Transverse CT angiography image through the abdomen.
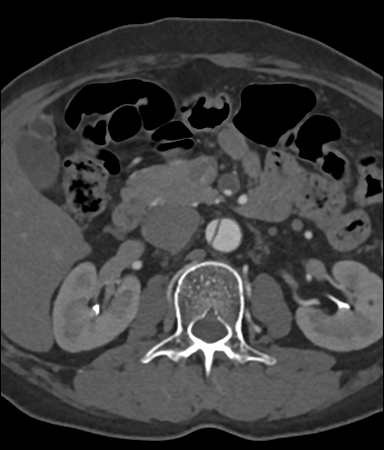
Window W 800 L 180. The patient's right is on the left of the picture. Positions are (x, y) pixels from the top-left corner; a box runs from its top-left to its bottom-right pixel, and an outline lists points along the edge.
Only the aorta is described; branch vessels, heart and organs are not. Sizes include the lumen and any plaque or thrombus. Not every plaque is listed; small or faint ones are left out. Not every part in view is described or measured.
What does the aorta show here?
Abdominal aorta: (206, 218)-(240, 251)
- finding: dissected, with a true and a false lumen
- true lumen: outline (215, 219) (218, 220) (219, 225) (215, 228) (216, 239) (213, 246) (207, 242) (206, 228), on the right side
- false lumen: outline (223, 218) (235, 221) (238, 226) (236, 228) (240, 231) (240, 241) (237, 247) (230, 251) (219, 251) (215, 248), along the left wall, near 300 HU